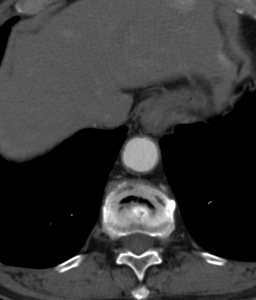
Transverse CT angiogram image through the aorta.
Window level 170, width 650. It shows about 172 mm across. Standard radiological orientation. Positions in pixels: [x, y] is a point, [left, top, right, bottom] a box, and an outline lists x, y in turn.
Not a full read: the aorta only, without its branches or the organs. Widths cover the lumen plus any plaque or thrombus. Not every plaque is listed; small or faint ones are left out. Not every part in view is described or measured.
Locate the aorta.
Outline [137, 134, 145, 134, 152, 137, 158, 143, 161, 150, 161, 158, 158, 165, 152, 171, 145, 174, 137, 174, 130, 171, 124, 165, 121, 158, 121, 150, 124, 143, 130, 137].
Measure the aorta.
About 27 mm across.
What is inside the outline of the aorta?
Contrast-filled lumen: outline [134, 138, 147, 139, 155, 145, 157, 158, 154, 164, 147, 170, 135, 170, 127, 166, 123, 160, 125, 147, 127, 143], near 280 HU.
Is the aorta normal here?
No aneurysm, dissection or stenosis.